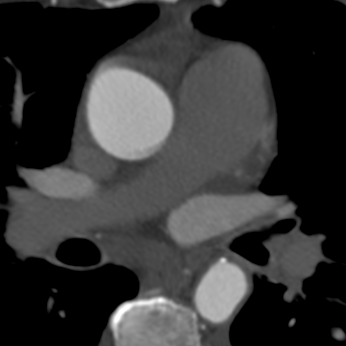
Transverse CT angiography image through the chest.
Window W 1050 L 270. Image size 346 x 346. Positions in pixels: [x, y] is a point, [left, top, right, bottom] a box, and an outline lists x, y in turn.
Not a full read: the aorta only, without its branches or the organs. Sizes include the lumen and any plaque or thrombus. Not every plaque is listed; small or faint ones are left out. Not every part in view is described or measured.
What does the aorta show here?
Proximal ascending aorta: [85, 60, 174, 161]
- finding: no dissection or stenosis seen
Descending thoracic aorta: [193, 258, 248, 324]
- finding: not aneurysmal, dissected or narrowed